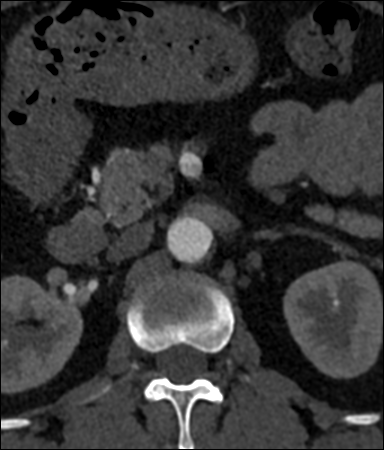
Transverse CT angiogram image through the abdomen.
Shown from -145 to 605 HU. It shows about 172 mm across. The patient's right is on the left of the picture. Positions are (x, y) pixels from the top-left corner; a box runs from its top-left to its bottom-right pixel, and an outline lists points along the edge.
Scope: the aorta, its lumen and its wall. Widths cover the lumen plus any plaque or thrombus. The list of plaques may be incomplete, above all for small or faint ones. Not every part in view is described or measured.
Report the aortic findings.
[{"segment": "abdominal aorta", "location": "(168, 218)-(216, 261)", "finding": "single lumen, without aneurysm or stenosis", "size": "measuring 23 by 20 mm", "contrast-filled lumen": "about 330 HU", "non-calcified wall material": "outline (213, 239) (216, 239) (215, 249) (208, 258) (204, 258), on the left posterior side, about 30 HU"}]